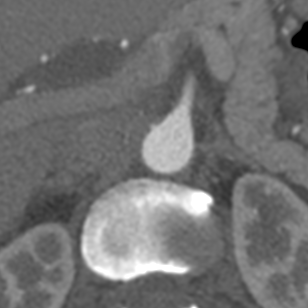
Transverse CT angiogram image through the abdomen.
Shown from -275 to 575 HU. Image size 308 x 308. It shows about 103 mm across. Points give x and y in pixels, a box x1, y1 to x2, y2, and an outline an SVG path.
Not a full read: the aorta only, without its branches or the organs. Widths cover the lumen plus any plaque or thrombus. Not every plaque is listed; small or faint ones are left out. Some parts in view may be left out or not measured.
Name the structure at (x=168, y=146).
Lumen of the abdominal aorta.
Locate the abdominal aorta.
x1=144 y1=117 x2=191 y2=172.
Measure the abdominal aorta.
19 x 16 mm.
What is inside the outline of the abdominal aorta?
Lumen: about 350 HU.
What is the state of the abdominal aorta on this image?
Single lumen, without aneurysm or stenosis.